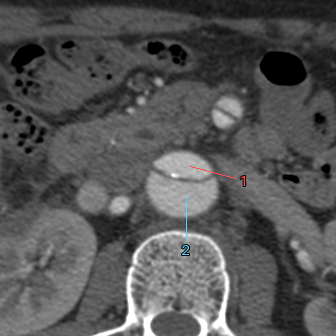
Transverse CT angiography image through the abdomen.
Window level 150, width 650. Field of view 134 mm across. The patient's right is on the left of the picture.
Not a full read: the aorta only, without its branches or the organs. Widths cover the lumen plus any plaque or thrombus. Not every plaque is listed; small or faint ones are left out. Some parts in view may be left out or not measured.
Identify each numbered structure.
1. True lumen of the abdominal aorta.
2. False lumen of the abdominal aorta.
Dissection of the abdominal aorta. Calcified plaque.